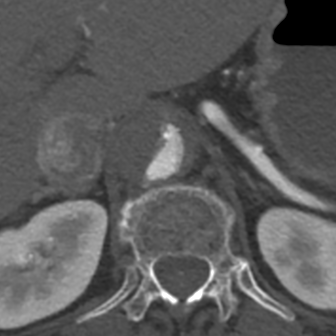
Axial CT angiography image of the aorta.
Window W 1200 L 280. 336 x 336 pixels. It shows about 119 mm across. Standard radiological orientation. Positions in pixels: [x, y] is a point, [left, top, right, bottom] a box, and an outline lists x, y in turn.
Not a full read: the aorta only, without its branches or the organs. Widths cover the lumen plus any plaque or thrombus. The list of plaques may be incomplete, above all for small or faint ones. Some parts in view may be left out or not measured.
Findings:
Aorta outline [147, 103, 172, 103, 193, 118, 197, 156, 185, 172, 141, 183, 124, 177, 116, 169, 111, 131, 118, 122]: dissection, with two lumens, 32 x 28 mm. True lumen: outline [165, 123, 172, 124, 174, 133, 180, 133, 184, 154, 178, 172, 171, 173, 167, 179, 153, 179, 146, 183, 145, 169, 168, 137, 162, 128], on the left posterior side, about 540 HU. False lumen: [132, 143], about 70 HU. Calcified plaque: [166, 135], on the left anterior side.
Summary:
Dissection of the aorta. Aortic wall calcification.